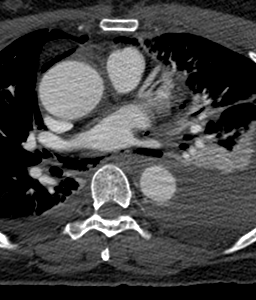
Transverse CT angiogram image through the chest.
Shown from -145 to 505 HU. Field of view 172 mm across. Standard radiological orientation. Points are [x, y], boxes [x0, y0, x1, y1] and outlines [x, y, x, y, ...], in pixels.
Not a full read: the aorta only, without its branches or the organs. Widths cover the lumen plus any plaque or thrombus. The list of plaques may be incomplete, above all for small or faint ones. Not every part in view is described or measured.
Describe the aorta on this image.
Ascending aorta: outline [65, 61, 76, 61, 87, 64, 97, 72, 102, 80, 102, 93, 98, 102, 85, 114, 72, 119, 62, 119, 50, 113, 45, 108, 39, 96, 39, 86, 43, 76, 57, 64]
- finding: mildly dilated
- size: about 41 mm across
Descending thoracic aorta: outline [151, 166, 162, 166, 174, 178, 175, 190, 172, 195, 162, 203, 158, 203, 148, 197, 141, 190, 140, 179, 142, 173]
- finding: single lumen, without aneurysm or stenosis
- size: measuring 26 by 22 mm